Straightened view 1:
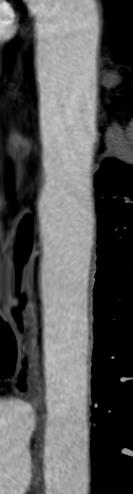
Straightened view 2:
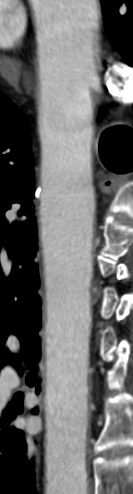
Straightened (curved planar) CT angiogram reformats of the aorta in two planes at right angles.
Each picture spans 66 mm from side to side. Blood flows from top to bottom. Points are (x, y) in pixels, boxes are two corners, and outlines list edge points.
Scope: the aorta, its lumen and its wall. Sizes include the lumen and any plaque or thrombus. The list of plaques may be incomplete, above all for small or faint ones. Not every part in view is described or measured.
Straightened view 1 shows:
Aorta from the ascending part to the descending thoracic part (27, 0)-(97, 493): single lumen, without aneurysm or stenosis, up to about 30 mm wide on this picture. Non-calcified plaque or thrombus: (89, 288); (89, 328).
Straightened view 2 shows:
Aorta from the ascending part to the descending thoracic part (31, 0)-(98, 493): single lumen, without aneurysm or stenosis, greatest width here about 28 mm. Non-calcified plaque or thrombus: (42, 261); (44, 288). Wall calcification: (37, 192).
Conclusion:
No aneurysm, dissection or stenosis here. Atherosclerosis, with calcified plaque and non-calcified plaque or thrombus.